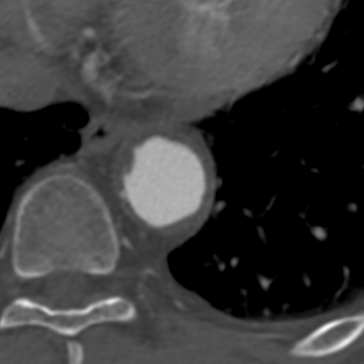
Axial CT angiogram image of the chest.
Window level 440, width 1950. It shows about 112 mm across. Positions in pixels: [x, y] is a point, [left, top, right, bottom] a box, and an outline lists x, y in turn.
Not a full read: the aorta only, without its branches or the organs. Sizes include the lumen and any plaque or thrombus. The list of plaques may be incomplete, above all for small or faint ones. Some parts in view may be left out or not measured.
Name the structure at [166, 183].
Lumen of the descending thoracic aorta.
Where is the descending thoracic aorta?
[116, 128, 210, 231].
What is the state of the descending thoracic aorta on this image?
Mild dilatation; no dissection or stenosis.
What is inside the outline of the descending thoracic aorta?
Lumen: outline [158, 135, 184, 143, 197, 154, 206, 190, 193, 214, 171, 225, 153, 227, 133, 211, 120, 192, 125, 187, 122, 177, 131, 170, 133, 148]. Non-calcified plaque or thrombus: outline [145, 128, 162, 128, 195, 144, 188, 147, 183, 141, 158, 134, 151, 136, 132, 148, 130, 170, 119, 179, 116, 157, 120, 146, 133, 133], on the right anterior side; outline [201, 207, 204, 214, 191, 227, 170, 230, 170, 226], on the left posterior side.
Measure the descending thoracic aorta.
34 x 29 mm.